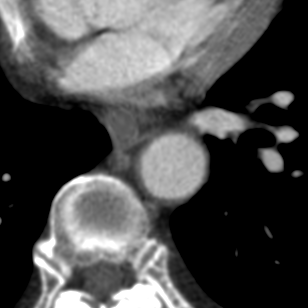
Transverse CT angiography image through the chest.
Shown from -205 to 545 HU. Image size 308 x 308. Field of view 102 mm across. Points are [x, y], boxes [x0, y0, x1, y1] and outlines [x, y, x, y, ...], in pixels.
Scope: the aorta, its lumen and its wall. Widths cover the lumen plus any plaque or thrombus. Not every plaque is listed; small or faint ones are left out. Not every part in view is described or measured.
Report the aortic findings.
Descending aorta [135, 135, 204, 200]: no aneurysm, dissection or stenosis, about 23 mm across.